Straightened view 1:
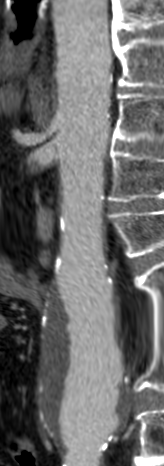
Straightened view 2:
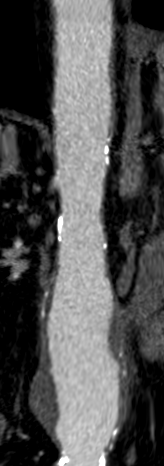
CT angiography: the aorta straightened along its center line, two perpendicular views.
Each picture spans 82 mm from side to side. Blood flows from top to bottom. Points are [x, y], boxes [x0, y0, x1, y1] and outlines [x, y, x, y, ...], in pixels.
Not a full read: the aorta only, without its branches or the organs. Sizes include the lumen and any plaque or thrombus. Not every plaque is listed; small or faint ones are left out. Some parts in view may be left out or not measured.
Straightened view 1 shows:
Aorta from the descending thoracic part to the abdominal part: outline [53, 0, 106, 0, 111, 81, 107, 108, 109, 132, 101, 171, 103, 210, 100, 212, 108, 248, 103, 263, 61, 257, 59, 251, 62, 247, 59, 219, 62, 216, 63, 187, 54, 120, 58, 106, 55, 75, 58, 44]
- finding: single lumen, without aneurysm or stenosis
- size: up to about 27 mm wide on this picture
- non-calcified wall material: [105, 248]
- wall calcification: [62, 224]
Abdominal aorta: outline [58, 251, 61, 258, 105, 263, 115, 294, 120, 359, 125, 362, 125, 383, 130, 384, 129, 407, 134, 409, 99, 455, 102, 465, 62, 465, 62, 453, 39, 422, 36, 392, 41, 379, 40, 344, 44, 343, 39, 339, 44, 333, 40, 324, 43, 304, 55, 280]
- finding: aneurysmal dilatation
- size: greatest width here about 45 mm
- contrast-filled lumen: outline [63, 257, 99, 262, 107, 276, 106, 286, 112, 290, 112, 338, 120, 352, 122, 375, 114, 409, 118, 425, 98, 443, 98, 451, 94, 453, 99, 457, 98, 465, 68, 465, 65, 462, 68, 449, 60, 433, 61, 400, 72, 342, 67, 331, 69, 316, 56, 283]
- non-calcified wall material: outline [53, 282, 58, 285, 58, 296, 68, 316, 66, 331, 71, 342, 58, 417, 60, 437, 67, 449, 65, 454, 45, 428, 37, 394, 41, 389, 37, 383, 41, 379, 39, 351, 43, 347, 45, 338, 42, 335, 47, 321, 45, 300]; [116, 330]; outline [121, 383, 127, 384, 130, 389, 129, 407, 131, 409, 123, 421, 122, 429, 117, 431, 119, 418, 115, 409, 119, 398, 118, 386]
- wall calcification: [44, 318]; [58, 261]; [64, 465]; [105, 446]; [109, 280]
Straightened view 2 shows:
Aorta from the descending thoracic part to the abdominal part: outline [54, 0, 109, 0, 110, 4, 112, 34, 107, 63, 110, 114, 106, 135, 109, 141, 100, 200, 100, 205, 104, 206, 106, 253, 103, 261, 106, 272, 85, 259, 60, 250, 57, 239, 62, 196, 55, 172, 58, 169, 57, 124, 53, 109, 58, 67, 58, 14]
- finding: single lumen, without aneurysm or stenosis
- size: greatest width here about 28 mm
- wall calcification: [60, 221]; [104, 245]; [106, 149]
Abdominal aorta: outline [59, 250, 106, 273, 121, 309, 127, 396, 123, 424, 104, 454, 104, 465, 61, 461, 58, 445, 30, 405, 31, 383, 41, 369, 44, 348, 39, 318, 42, 298, 56, 283]
- finding: aneurysmal dilatation
- size: greatest width here about 46 mm
- contrast-filled lumen: [83, 361]
- non-calcified wall material: [45, 401]; [115, 335]
- wall calcification: [62, 461]; [102, 465]
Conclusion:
Aneurysm of the abdominal aorta. Calcified and non-calcified wall material.